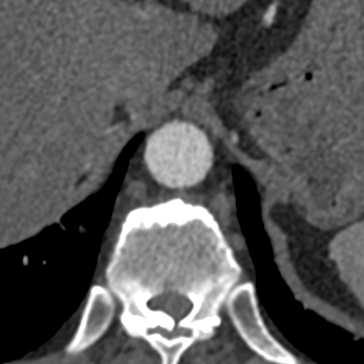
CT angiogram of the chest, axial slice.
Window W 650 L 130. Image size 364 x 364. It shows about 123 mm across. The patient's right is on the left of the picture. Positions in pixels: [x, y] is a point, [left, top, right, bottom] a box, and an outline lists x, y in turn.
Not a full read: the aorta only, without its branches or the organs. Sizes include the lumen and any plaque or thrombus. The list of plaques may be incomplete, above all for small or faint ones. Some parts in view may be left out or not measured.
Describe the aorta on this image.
Descending thoracic aorta [146, 123, 209, 186]: unremarkable, about 22 mm across. Contrast-filled lumen: near 270 HU.